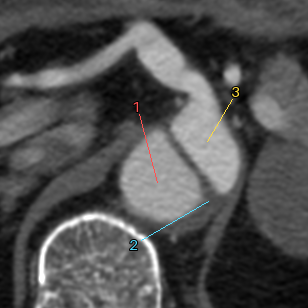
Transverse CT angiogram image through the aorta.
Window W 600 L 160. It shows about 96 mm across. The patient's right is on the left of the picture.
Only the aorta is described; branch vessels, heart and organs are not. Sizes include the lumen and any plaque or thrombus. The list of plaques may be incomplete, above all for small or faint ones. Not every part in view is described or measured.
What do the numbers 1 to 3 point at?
1. False lumen of the aorta.
2. Non-calcified wall material in the aorta.
3. True lumen of the aorta.
Dissection of the aorta.